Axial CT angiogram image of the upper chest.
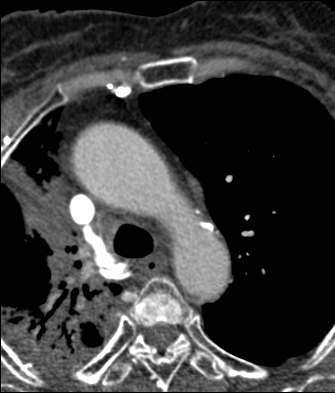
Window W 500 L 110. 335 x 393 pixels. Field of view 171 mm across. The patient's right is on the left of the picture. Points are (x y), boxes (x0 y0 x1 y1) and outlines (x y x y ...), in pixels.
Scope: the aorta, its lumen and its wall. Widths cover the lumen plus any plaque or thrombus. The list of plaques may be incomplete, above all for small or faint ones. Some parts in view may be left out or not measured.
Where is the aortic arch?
Outline (101 124 125 127 143 139 163 161 176 192 189 209 197 210 203 221 214 226 216 239 227 257 227 277 218 292 202 298 181 283 174 263 174 238 162 220 144 211 102 201 77 176 73 161 75 145 88 130).
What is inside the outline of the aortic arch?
Patent lumen: about 200 HU. Calcified plaque: (209 226).
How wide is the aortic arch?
Cut lengthwise, about 38 mm wide.
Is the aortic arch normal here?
Mild dilatation; no dissection or stenosis.